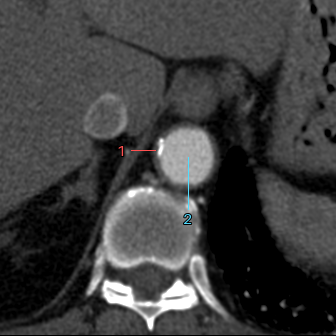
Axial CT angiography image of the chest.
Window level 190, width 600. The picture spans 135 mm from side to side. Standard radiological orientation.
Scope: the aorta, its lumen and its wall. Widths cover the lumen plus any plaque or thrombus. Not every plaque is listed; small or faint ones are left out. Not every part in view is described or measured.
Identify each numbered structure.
1. Wall calcification in the descending aorta.
2. Contrast-filled lumen of the descending aorta.
No aneurysm, dissection or stenosis here. Calcified plaque and non-calcified plaque or thrombus.